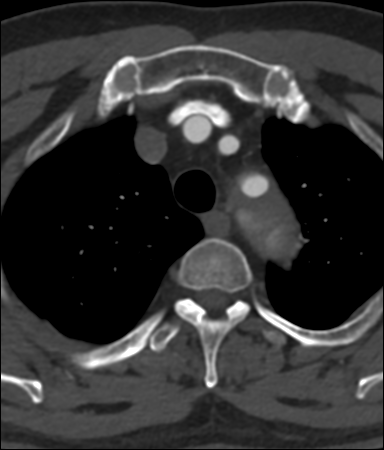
Transverse CT angiography image through the upper chest.
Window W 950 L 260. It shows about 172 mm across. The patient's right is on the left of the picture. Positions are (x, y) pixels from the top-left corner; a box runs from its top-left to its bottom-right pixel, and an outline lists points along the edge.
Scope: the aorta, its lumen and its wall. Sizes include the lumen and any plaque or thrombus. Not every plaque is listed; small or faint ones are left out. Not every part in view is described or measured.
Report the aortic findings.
[{"segment": "aortic arch", "location": "outline (245, 171) (268, 176) (290, 209) (297, 225) (297, 239) (290, 257) (264, 258) (239, 229) (228, 195) (234, 188) (237, 177)", "finding": "partly dissected", "size": "cut lengthwise, about 23 mm wide", "true lumen": "outline (252, 174) (260, 174) (267, 180) (267, 190) (255, 197) (249, 197) (240, 188) (240, 182), near 440 HU", "false lumen": "(244, 217), about 180 HU", "non-calcified plaque or thrombus": "(269, 213), about 80 HU"}]